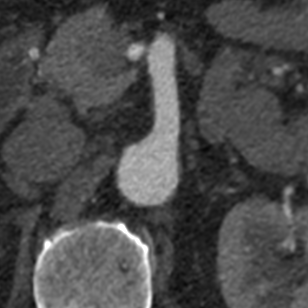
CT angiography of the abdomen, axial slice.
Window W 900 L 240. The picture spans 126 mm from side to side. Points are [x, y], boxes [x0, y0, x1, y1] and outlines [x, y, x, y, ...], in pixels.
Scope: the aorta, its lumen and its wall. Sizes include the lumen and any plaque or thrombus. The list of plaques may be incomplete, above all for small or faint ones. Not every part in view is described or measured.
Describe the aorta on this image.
Abdominal aorta [119, 134, 177, 204]: mild dilatation, 29 x 24 mm.